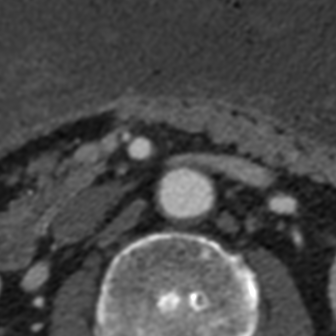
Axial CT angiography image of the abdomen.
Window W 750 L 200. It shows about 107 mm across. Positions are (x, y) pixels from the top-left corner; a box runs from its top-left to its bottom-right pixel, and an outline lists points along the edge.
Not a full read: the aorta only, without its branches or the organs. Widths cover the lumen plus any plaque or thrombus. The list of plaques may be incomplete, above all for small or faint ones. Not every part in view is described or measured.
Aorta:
Abdominal aorta (160, 170)-(212, 224): not aneurysmal, dissected or narrowed, 18 x 16 mm. Patent lumen: about 330 HU. Non-calcified wall material: (190, 220), on the posterior side, near 50 HU.
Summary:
No aneurysm, dissection or stenosis here. Atherosclerosis, with non-calcified plaque or thrombus.